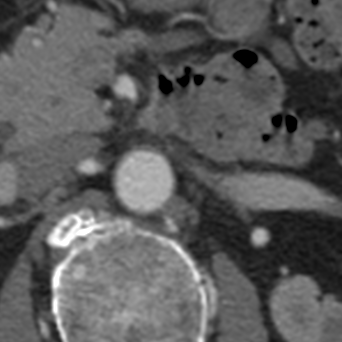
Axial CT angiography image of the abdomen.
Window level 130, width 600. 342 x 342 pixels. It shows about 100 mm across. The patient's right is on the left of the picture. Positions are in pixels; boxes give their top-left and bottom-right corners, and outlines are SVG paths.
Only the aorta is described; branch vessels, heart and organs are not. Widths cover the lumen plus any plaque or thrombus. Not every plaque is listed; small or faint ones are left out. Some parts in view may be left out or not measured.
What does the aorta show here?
Abdominal aorta: x1=117 y1=152 x2=169 y2=211
- finding: no aneurysm, dissection or stenosis
- size: 18 x 15 mm